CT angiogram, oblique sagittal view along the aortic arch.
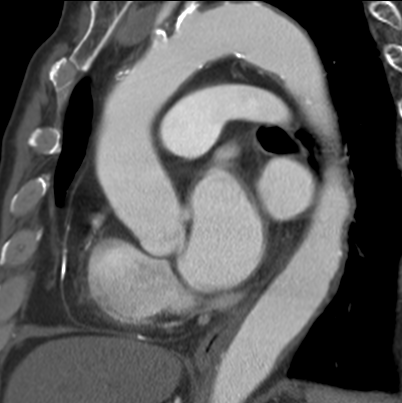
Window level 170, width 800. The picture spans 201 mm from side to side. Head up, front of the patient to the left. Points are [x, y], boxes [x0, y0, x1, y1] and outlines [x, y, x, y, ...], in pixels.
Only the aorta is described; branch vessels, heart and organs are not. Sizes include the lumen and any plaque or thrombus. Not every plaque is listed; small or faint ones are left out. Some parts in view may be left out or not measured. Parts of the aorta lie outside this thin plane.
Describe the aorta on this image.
Aorta from the ascending part to the descending thoracic part outline [220, 1, 263, 2, 297, 24, 320, 67, 327, 131, 301, 115, 267, 73, 235, 55, 221, 55, 184, 79, 150, 120, 157, 159, 98, 159, 107, 98, 120, 72, 136, 65, 117, 63, 123, 51, 144, 54, 151, 48, 151, 16]: no dissection or stenosis seen; the true width is hard to judge on this cut, cut off-center by this plane. Non-calcified plaque or thrombus: [298, 105]. Wall calcification: [238, 55].
Aorta from the descending thoracic part to the diaphragm outline [331, 162, 347, 162, 347, 181, 355, 202, 347, 230, 349, 249, 333, 293, 282, 361, 274, 361, 246, 397, 239, 402, 211, 402, 216, 366, 221, 364, 216, 354, 291, 261, 307, 229, 308, 213, 320, 204]: not aneurysmal, dissected or narrowed, greatest width here about 28 mm. Non-calcified plaque or thrombus: outline [339, 260, 343, 263, 336, 278, 336, 285, 329, 300, 314, 316, 313, 313, 328, 290]; outline [334, 162, 347, 163, 349, 172, 347, 181, 353, 192, 351, 201, 348, 200, 348, 192, 341, 182, 338, 171, 331, 169, 331, 164]; outline [344, 220, 349, 222, 347, 230, 349, 249, 346, 255, 341, 249].